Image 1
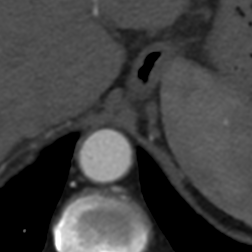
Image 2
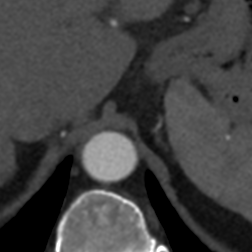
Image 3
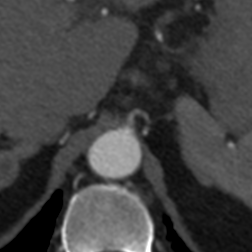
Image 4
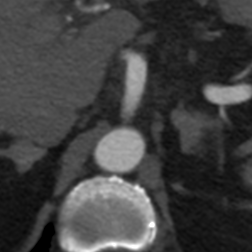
Consecutive axial CT angiogram images running from head to feet.
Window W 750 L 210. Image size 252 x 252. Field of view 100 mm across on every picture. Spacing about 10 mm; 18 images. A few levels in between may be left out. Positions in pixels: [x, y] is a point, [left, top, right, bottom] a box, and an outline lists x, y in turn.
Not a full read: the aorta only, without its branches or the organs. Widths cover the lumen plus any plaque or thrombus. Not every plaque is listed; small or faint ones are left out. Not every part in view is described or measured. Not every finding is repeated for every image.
Image 4. Aorta outline [120, 129, 132, 130, 141, 137, 141, 158, 127, 170, 103, 168, 96, 159, 98, 142, 110, 132]: not aneurysmal, dissected or narrowed, 20 x 16 mm.
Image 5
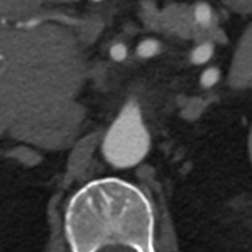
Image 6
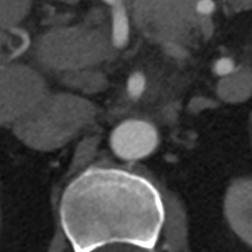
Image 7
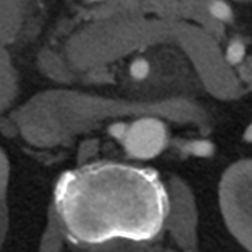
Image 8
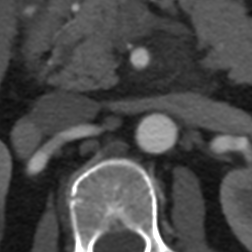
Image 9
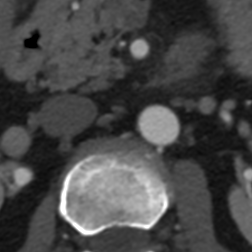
Image 9. Abdominal aorta outline [150, 107, 166, 108, 175, 117, 176, 134, 168, 143, 154, 143, 142, 134, 140, 117]: not aneurysmal, dissected or narrowed, diameter about 15 mm.
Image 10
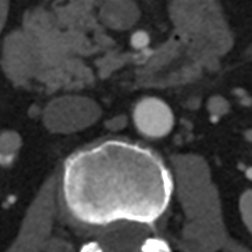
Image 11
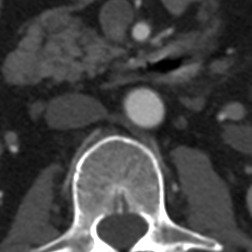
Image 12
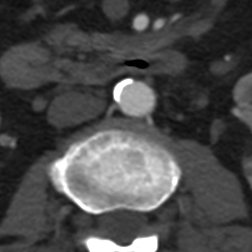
Image 12. Abdominal aorta outline [127, 78, 136, 78, 153, 93, 153, 105, 148, 112, 129, 114, 115, 104, 115, 88]: single lumen, without aneurysm or stenosis, 16 x 14 mm. Patent lumen: [138, 99]. Wall calcification: [118, 88], on the right anterior side.
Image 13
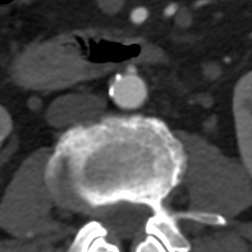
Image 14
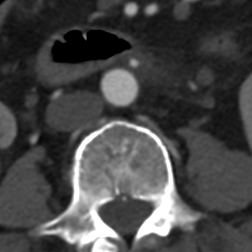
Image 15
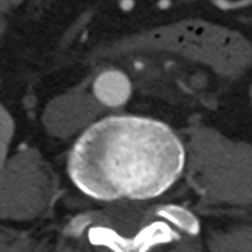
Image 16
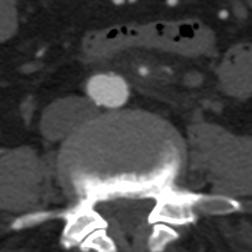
Image 14. Abdominal aorta outline [114, 69, 126, 71, 136, 83, 136, 94, 127, 104, 114, 104, 103, 93, 103, 78]: single lumen, without aneurysm or stenosis, diameter about 14 mm.
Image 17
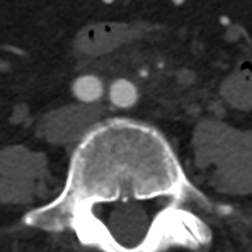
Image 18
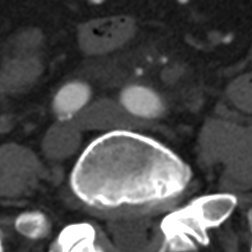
Image 17. Right iliac artery outline [85, 76, 92, 76, 101, 85, 101, 93, 91, 101, 85, 101, 75, 92, 75, 83]: not aneurysmal, dissected or narrowed, measuring 11 by 10 mm. Left iliac artery outline [115, 81, 127, 81, 134, 88, 136, 99, 131, 104, 119, 106, 112, 101, 110, 90]: single lumen, without aneurysm or stenosis, 11 x 10 mm.
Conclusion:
No aneurysm, dissection or stenosis on these images. Atherosclerosis, with calcified plaque.